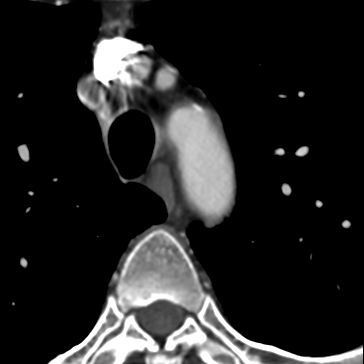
CT angiography of the upper chest, axial slice.
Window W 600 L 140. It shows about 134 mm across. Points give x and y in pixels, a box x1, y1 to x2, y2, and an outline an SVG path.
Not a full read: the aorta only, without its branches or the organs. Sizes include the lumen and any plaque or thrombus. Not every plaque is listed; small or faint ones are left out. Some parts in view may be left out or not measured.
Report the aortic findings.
Aortic arch x1=169 y1=114 x2=230 y2=213: not aneurysmal, dissected or narrowed, only partly in this plane. Patent lumen: about 290 HU.